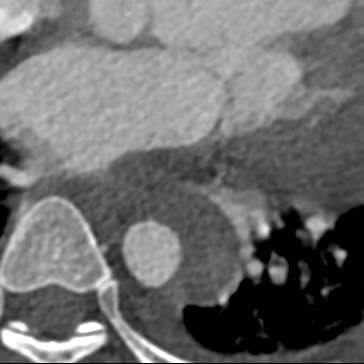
CT angiogram of the chest, axial slice.
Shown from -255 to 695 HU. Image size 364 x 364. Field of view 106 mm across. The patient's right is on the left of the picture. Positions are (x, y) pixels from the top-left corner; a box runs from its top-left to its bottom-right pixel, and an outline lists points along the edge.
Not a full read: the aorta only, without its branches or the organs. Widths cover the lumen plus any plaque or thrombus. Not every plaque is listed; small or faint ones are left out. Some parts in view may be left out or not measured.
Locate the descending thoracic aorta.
Outline (162, 190) (181, 190) (206, 201) (218, 208) (234, 229) (234, 271) (227, 283) (206, 299) (165, 299) (144, 285) (125, 262) (123, 238) (134, 209) (146, 197).
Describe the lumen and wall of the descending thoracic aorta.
True lumen: (152, 252), along the right wall, about 360 HU. Non-calcified plaque or thrombus: (208, 249), on the left side.
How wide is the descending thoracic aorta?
Measuring 35 by 31 mm.
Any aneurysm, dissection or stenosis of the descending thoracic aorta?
Dissected segment.